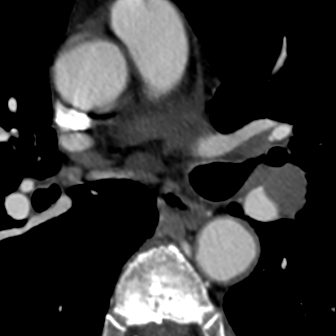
Transverse CT angiography image through the chest.
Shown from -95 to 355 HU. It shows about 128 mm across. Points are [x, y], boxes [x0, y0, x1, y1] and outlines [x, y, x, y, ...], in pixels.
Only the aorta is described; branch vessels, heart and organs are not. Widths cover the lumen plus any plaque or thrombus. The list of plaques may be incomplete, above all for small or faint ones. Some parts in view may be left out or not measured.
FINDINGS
Ascending aorta [101, 69]: no dissection or stenosis seen.
Descending thoracic aorta [194, 217, 258, 281]: no aneurysm, dissection or stenosis, measuring 25 by 25 mm.
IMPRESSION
No aneurysm, dissection or stenosis here.